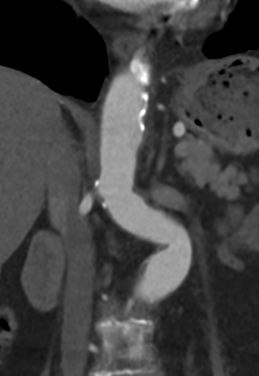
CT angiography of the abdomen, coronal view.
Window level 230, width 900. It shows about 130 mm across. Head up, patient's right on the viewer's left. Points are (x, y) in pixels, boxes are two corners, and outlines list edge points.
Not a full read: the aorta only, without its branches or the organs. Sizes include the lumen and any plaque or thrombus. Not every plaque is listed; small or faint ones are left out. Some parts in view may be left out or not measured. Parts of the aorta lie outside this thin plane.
Findings:
Aorta from the diaphragm to the abdominal part outline (133, 60) (145, 64) (152, 91) (141, 116) (145, 129) (134, 151) (130, 191) (189, 240) (186, 272) (154, 299) (143, 297) (145, 277) (139, 273) (146, 256) (167, 244) (123, 227) (95, 185) (102, 171) (109, 82) (126, 74): single lumen, without aneurysm or stenosis, cut off-center by this plane. Non-calcified plaque or thrombus: (143, 270). Wall calcification: (97, 183); (142, 112); (143, 78).
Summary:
No aneurysm, dissection or stenosis here. Atherosclerosis, with calcified and non-calcified wall material.